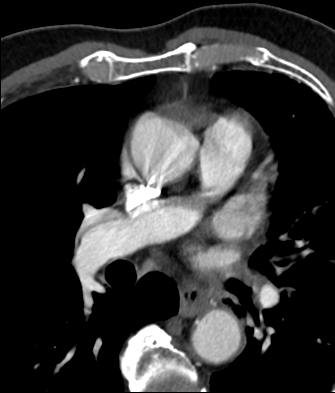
Axial CT angiography image of the chest.
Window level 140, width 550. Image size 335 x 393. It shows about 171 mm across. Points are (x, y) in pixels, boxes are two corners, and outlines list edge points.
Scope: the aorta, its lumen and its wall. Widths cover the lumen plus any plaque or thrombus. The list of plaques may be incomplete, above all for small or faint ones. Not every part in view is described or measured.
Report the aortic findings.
Ascending aorta outline (152, 111) (168, 111) (180, 119) (197, 142) (197, 148) (190, 163) (180, 173) (160, 186) (154, 186) (150, 180) (143, 177) (136, 170) (130, 158) (131, 135) (139, 122): borderline in width, below aneurysm size; no dissection or stenosis, 37 x 33 mm.
Descending thoracic aorta outline (211, 307) (225, 307) (233, 310) (243, 320) (247, 329) (247, 342) (243, 351) (233, 361) (225, 364) (211, 364) (202, 361) (195, 355) (189, 342) (189, 329) (193, 319) (202, 310): not aneurysmal, dissected or narrowed, about 30 mm across. Lumen: outline (213, 311) (223, 312) (230, 316) (236, 322) (239, 333) (236, 349) (217, 361) (203, 357) (194, 345) (194, 334) (198, 328) (198, 322), about 260 HU. Non-calcified plaque or thrombus: (192, 330), along the right wall; outline (211, 307) (225, 307) (233, 310) (243, 320) (247, 329) (247, 342) (243, 351) (233, 361) (225, 364) (217, 362) (237, 349) (240, 333) (237, 322) (227, 312) (213, 310) (199, 320) (196, 315), along the left wall.